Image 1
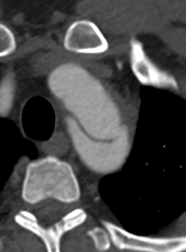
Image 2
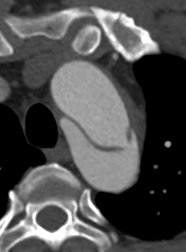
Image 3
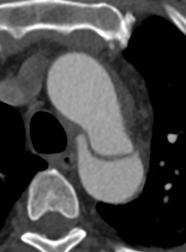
Consecutive axial CT angiography images running from head to feet.
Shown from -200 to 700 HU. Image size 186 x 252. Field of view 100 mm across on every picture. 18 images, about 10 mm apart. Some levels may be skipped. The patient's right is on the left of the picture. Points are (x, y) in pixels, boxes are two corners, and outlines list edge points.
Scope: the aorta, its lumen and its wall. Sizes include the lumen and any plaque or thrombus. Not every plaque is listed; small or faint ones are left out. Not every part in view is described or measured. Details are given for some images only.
Image 1. Aortic arch outline (77, 70) (85, 70) (101, 85) (103, 91) (116, 107) (121, 124) (126, 129) (127, 151) (123, 161) (116, 169) (108, 171) (93, 169) (82, 159) (74, 144) (68, 125) (69, 111) (62, 99) (62, 92): partly dissected, cut lengthwise, about 28 mm wide. True lumen: (91, 106). False lumen: (103, 156), near 350 HU.
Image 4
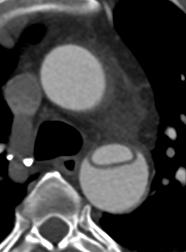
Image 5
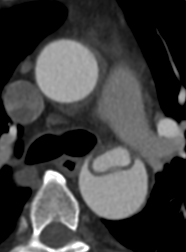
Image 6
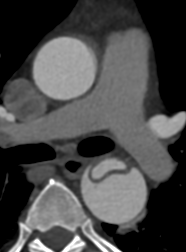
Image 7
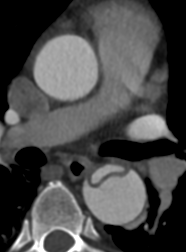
Image 5. Ascending aorta outline (59, 40) (78, 42) (92, 54) (96, 61) (95, 85) (81, 99) (54, 100) (46, 95) (37, 83) (38, 56) (49, 44): not aneurysmal, dissected or narrowed, diameter about 34 mm. Descending thoracic aorta outline (115, 148) (124, 148) (129, 156) (137, 158) (142, 163) (146, 174) (146, 193) (135, 211) (122, 217) (107, 217) (97, 214) (87, 204) (79, 187) (79, 174) (87, 161) (92, 161): dissected, with a true and a false lumen, about 37 mm across. True lumen: (116, 157), along the anterior wall. False lumen: (116, 194), about 350 HU.
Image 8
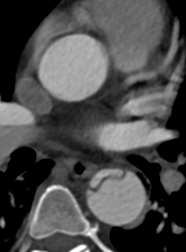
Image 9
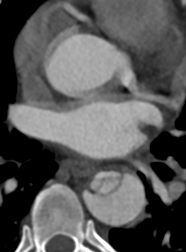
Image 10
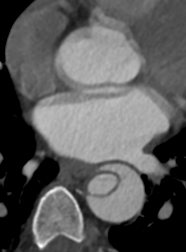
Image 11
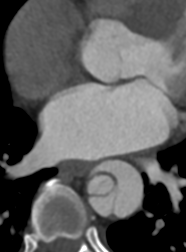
Image 11. Descending thoracic aorta outline (106, 161) (127, 163) (140, 176) (142, 185) (140, 203) (125, 216) (118, 216) (113, 212) (102, 215) (89, 202) (88, 185) (93, 179) (94, 169): dissected, with a true and a false lumen, 31 x 30 mm. True lumen: (101, 185), on the right side. False lumen: (125, 197), around most of the circumference, about 340 HU.
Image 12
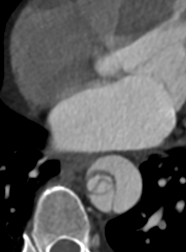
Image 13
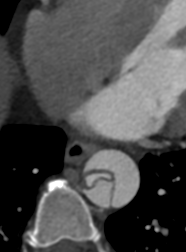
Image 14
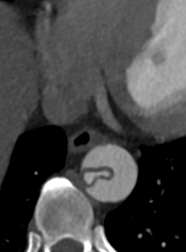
Image 12. Descending thoracic aorta outline (107, 156) (124, 158) (140, 175) (140, 194) (137, 200) (123, 211) (101, 210) (89, 196) (89, 169) (99, 158): dissected, with a true and a false lumen, 31 x 29 mm. True lumen: (99, 186), on the right side. False lumen: (127, 187), nearly circumferential, near 350 HU.
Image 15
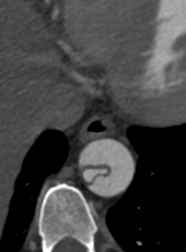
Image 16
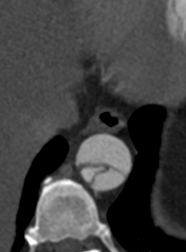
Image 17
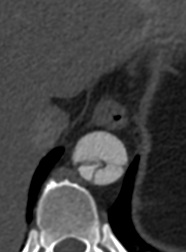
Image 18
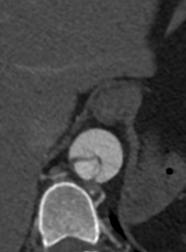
Image 15. Descending thoracic aorta outline (99, 140) (118, 142) (126, 149) (132, 161) (132, 175) (127, 185) (112, 195) (102, 195) (95, 192) (89, 187) (84, 177) (84, 168) (81, 164) (82, 152) (90, 143): dissection, with two lumens, about 29 mm across. True lumen: (88, 174), on the right posterior side. False lumen: (112, 155), around most of the circumference, about 330 HU.
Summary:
Dissection of the aortic arch and descending thoracic aorta, seen from images 1 to 18, widest on image 5 (short axis about 36 mm). Borderline calibre of the ascending aorta, seen from images 4 to 8. Stanford type B dissection, since the ascending aorta is not involved.